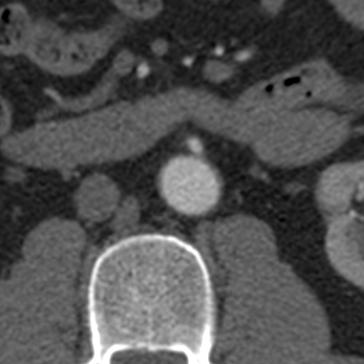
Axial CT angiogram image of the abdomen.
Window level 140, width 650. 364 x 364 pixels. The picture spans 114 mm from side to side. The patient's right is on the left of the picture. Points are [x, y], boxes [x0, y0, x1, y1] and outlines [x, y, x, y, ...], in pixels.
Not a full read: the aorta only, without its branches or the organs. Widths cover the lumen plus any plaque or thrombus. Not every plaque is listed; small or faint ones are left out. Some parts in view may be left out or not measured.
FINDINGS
Abdominal aorta [163, 159, 216, 211]: single lumen, without aneurysm or stenosis, about 17 mm across.
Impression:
No aneurysm, dissection or stenosis here.